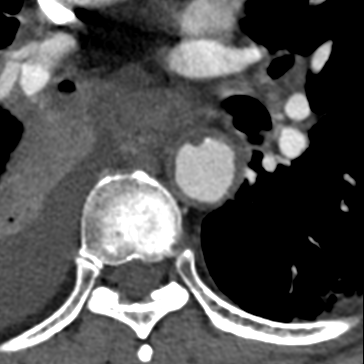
Transverse CT angiogram image through the chest.
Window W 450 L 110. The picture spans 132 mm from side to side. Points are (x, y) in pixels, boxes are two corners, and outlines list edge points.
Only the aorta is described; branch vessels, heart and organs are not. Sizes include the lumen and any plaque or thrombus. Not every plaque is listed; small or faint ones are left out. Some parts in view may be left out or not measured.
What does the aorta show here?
Descending thoracic aorta outline (200, 129) (212, 129) (232, 138) (245, 162) (245, 174) (236, 194) (212, 207) (186, 202) (168, 181) (167, 162) (172, 148) (180, 138): not aneurysmal, dissected or narrowed, measuring 29 by 29 mm. Contrast-filled lumen: (205, 171). Non-calcified plaque or thrombus: (197, 139), nearly circumferential.